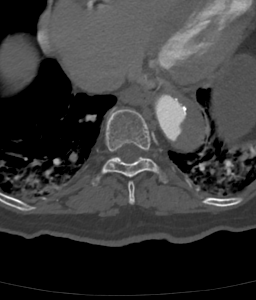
Axial CT angiogram image of the chest.
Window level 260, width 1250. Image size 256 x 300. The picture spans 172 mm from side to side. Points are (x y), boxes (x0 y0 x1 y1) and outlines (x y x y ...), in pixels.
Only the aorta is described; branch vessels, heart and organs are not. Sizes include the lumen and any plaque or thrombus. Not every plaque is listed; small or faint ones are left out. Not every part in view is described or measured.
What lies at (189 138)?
False lumen of the descending aorta.
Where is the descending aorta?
Outline (167 90 173 90 188 98 195 104 200 112 204 132 202 140 194 148 189 150 177 148 172 144 159 125 155 112 155 102).
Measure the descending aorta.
About 28 mm wide, cut at a slant.
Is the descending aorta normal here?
Dissected, with a true and a false lumen.
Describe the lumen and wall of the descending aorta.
True lumen: outline (163 94 168 94 172 98 175 98 185 114 183 121 180 123 181 131 173 141 165 135 160 127 161 125 155 112 155 102), along the right anterior wall, about 530 HU. False lumen: outline (167 90 173 90 188 98 195 104 200 112 204 132 202 140 194 148 183 150 172 144 182 132 181 124 187 116 187 113 185 110 186 105 169 92 166 93), on the left posterior side, about 90 HU.